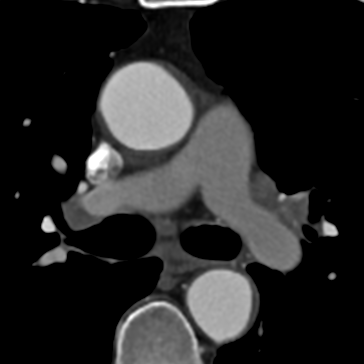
CT angiogram of the chest, axial slice.
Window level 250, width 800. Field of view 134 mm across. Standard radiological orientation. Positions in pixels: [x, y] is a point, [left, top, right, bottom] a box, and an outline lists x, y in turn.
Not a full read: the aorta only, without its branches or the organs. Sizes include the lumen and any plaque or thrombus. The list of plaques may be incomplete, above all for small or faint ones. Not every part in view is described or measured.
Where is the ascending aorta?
Outline [133, 63, 153, 63, 161, 67, 184, 90, 192, 107, 192, 117, 179, 140, 157, 149, 135, 149, 124, 144, 109, 129, 100, 109, 104, 88, 119, 70].
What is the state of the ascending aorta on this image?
Not aneurysmal, dissected or narrowed.
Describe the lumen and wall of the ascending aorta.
Patent lumen: near 400 HU.
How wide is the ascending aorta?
Measuring 34 by 31 mm.
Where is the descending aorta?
Outline [213, 270, 238, 273, 248, 281, 255, 295, 255, 310, 251, 318, 231, 338, 214, 339, 209, 336, 198, 325, 187, 303, 187, 294, 193, 282].
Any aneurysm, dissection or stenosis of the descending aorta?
Single lumen, without aneurysm or stenosis.
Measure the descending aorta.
About 25 mm across.
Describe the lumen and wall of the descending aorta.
Patent lumen: about 380 HU.